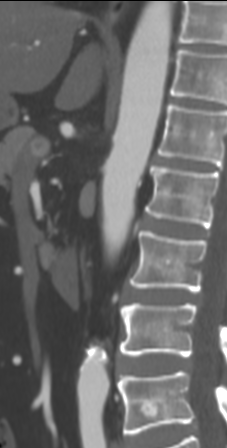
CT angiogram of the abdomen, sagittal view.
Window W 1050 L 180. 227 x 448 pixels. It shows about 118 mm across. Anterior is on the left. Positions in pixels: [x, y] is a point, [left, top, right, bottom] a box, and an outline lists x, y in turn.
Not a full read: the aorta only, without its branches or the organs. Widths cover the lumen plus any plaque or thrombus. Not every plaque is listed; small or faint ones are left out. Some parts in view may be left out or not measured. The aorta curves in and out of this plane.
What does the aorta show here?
Aorta from the descending thoracic part to the abdominal part outline [150, 1, 173, 1, 170, 3, 165, 83, 127, 234, 119, 250, 109, 250, 97, 215, 103, 202, 103, 189, 100, 187, 104, 178, 103, 157, 113, 145, 128, 49]: single lumen, without aneurysm or stenosis, up to about 22 mm wide on this picture. Non-calcified plaque or thrombus: [100, 214], about 20 HU.
Abdominal aorta [77, 343, 111, 427]: not aneurysmal, dissected or narrowed, greatest width here about 17 mm. Lumen: outline [90, 358, 106, 362, 105, 370, 109, 387, 103, 404, 101, 427, 80, 427, 79, 425, 77, 393, 79, 371, 83, 369, 85, 360, 88, 361]. Wall calcification: [90, 352].